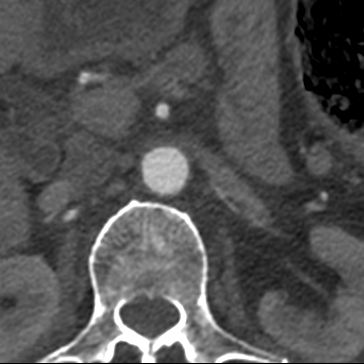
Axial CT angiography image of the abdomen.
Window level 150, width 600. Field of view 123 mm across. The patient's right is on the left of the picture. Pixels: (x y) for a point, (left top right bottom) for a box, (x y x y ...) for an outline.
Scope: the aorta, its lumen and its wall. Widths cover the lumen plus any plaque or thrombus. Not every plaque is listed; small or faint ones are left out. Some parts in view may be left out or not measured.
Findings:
Abdominal aorta (142 147 186 193): not aneurysmal, dissected or narrowed, measuring 17 by 15 mm. Lumen: about 290 HU.
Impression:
No aneurysm, dissection or stenosis here.